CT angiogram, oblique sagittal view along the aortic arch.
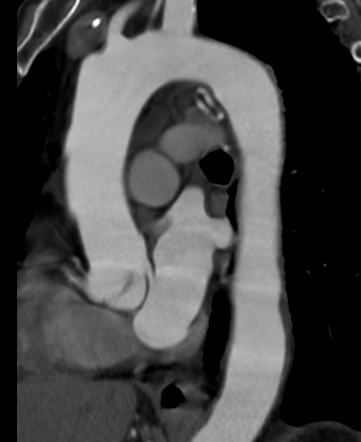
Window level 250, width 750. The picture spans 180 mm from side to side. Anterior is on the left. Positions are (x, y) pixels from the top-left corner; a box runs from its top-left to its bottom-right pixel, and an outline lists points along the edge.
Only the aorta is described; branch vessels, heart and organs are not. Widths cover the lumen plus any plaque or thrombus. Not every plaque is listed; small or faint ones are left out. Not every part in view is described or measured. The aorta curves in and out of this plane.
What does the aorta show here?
Aorta from the ascending part to the diaphragm: (64, 18)-(289, 441)
- finding: borderline in width in the ascending part, below aneurysm size; no dissection or stenosis
- size: greatest width here about 36 mm
- non-calcified plaque or thrombus: (286, 324), near 40 HU